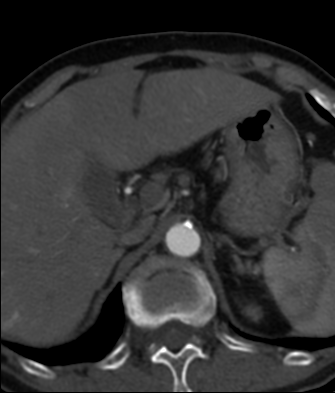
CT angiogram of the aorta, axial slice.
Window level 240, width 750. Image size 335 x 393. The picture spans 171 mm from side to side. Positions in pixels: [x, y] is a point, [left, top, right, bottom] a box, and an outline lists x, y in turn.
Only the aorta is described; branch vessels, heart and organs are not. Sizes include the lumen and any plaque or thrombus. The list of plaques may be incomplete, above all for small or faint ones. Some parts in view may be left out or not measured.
FINDINGS
Aorta [165, 220, 199, 256]: single lumen, without aneurysm or stenosis, 19 x 18 mm. Wall calcification: [188, 224], along the anterior wall.
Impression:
No aneurysm, dissection or stenosis here. Atherosclerosis, with aortic wall calcification.